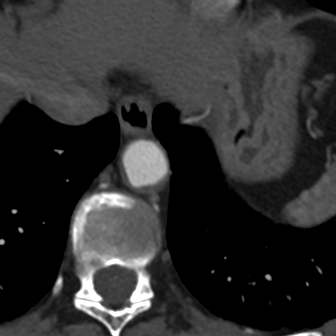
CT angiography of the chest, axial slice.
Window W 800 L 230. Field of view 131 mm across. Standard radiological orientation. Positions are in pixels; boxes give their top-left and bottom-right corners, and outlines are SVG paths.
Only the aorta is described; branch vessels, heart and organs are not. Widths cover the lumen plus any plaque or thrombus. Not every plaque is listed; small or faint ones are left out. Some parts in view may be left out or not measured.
Aorta:
Descending aorta x1=122 y1=142 x2=165 y2=191: single lumen, without aneurysm or stenosis, 20 x 17 mm. Lumen: (x=146, y=170), about 380 HU. Non-calcified wall material: (x=154, y=187), along the left posterior wall.
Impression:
No aneurysm, dissection or stenosis here. Atherosclerosis, with non-calcified plaque or thrombus.